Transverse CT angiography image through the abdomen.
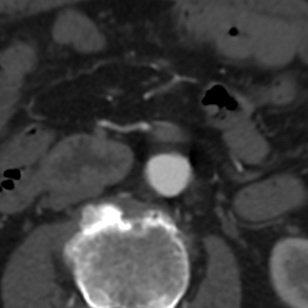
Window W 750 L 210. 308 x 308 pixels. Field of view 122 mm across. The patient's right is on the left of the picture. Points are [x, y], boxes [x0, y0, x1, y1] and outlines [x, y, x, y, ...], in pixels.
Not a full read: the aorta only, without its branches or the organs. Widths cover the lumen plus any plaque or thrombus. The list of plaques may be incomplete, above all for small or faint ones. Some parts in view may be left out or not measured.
FINDINGS
Abdominal aorta [147, 154, 190, 195]: no aneurysm, dissection or stenosis, about 17 mm across. Contrast-filled lumen: about 350 HU.
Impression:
No aneurysm, dissection or stenosis here.